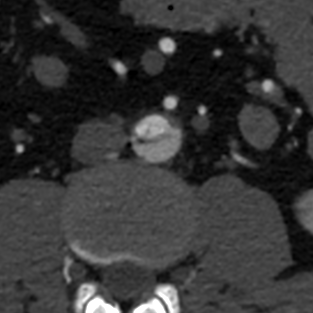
Transverse CT angiogram image through the abdomen.
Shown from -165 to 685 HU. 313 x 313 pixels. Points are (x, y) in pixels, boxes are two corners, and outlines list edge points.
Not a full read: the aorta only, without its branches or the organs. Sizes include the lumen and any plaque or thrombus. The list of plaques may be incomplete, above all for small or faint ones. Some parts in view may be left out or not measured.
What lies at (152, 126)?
True lumen of the abdominal aorta.
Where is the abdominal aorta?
(136, 113)-(179, 160).
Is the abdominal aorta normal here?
Dissection, with two lumens.
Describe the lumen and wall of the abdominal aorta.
True lumen: outline (148, 115) (164, 118) (172, 130) (157, 133) (155, 137) (138, 135) (136, 125), along the right anterior wall, near 370 HU. False lumen: outline (173, 129) (179, 130) (179, 136) (174, 153) (167, 158) (147, 160) (144, 154) (136, 151) (136, 145) (157, 143) (165, 138) (169, 141) (173, 137), on the posterior side, about 270 HU. Non-calcified wall material: (172, 120), on the left anterior side, about 80 HU.